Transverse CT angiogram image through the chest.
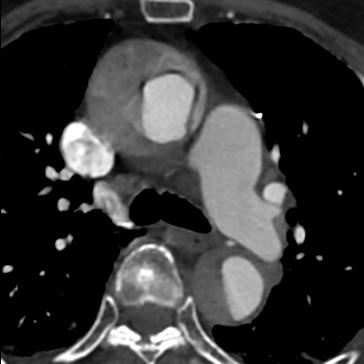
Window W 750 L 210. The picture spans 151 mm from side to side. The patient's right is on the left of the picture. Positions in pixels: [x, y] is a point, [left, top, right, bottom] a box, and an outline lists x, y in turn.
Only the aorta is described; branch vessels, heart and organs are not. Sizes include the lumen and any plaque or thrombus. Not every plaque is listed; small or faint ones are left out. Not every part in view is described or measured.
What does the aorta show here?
Ascending aorta [90, 37, 194, 144]: dissection, about 43 mm across. True lumen: [166, 106], on the left posterior side, about 400 HU. False lumen: [126, 74], on the right anterior side, about 130 HU.
Descending aorta [197, 256, 262, 323]: dissection, with two lumens, measuring 29 by 27 mm. True lumen: outline [231, 256, 240, 256, 249, 261, 262, 278, 259, 303, 251, 313, 238, 318, 232, 316, 226, 304, 221, 271, 224, 261], on the left side, near 360 HU. False lumen: outline [221, 258, 223, 297, 235, 323, 213, 320, 203, 311, 197, 299, 200, 274, 209, 264], along the right wall, near 100 HU.
The ascending aorta is involved: Stanford type A.